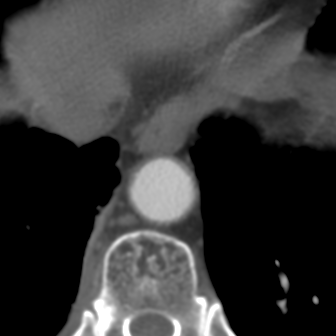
Axial CT angiography image of the aorta.
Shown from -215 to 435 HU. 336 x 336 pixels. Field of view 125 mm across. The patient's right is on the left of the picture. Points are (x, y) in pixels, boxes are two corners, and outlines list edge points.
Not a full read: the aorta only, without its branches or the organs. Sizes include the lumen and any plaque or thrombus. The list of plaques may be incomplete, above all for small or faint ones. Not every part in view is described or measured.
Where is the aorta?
Outline (153, 159) (171, 159) (191, 177) (193, 199) (178, 218) (169, 221) (149, 219) (131, 200) (134, 174).
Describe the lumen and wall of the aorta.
Contrast-filled lumen: about 270 HU.
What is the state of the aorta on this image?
Single lumen, without aneurysm or stenosis.
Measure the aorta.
About 24 mm across.